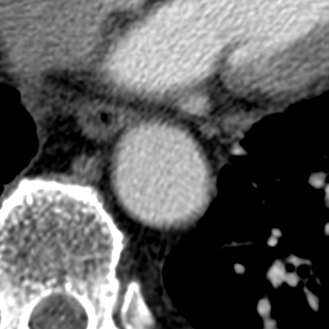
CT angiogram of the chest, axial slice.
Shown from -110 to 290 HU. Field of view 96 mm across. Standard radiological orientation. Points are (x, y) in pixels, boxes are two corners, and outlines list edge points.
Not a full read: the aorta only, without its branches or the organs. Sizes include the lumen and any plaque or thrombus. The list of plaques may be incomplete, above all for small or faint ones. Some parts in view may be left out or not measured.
Findings:
Descending thoracic aorta outline (149, 123) (166, 123) (191, 134) (208, 151) (215, 170) (215, 187) (208, 206) (191, 223) (172, 230) (154, 230) (136, 223) (119, 206) (112, 188) (112, 169) (121, 139) (133, 127): mildly dilated, measuring 32 by 30 mm. Contrast-filled lumen: near 180 HU. Non-calcified plaque or thrombus: (206, 158), on the left side, about 30 HU.
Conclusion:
Mild dilatation of the descending thoracic aorta. Non-calcified plaque or thrombus.